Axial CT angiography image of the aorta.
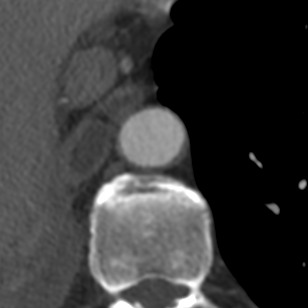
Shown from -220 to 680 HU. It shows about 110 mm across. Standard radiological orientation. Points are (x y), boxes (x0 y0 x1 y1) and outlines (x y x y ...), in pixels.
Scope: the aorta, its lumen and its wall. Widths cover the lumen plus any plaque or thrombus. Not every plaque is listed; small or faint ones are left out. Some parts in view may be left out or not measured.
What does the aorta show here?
Aorta: (119 109 182 165)
- finding: not aneurysmal, dissected or narrowed
- size: about 22 mm across